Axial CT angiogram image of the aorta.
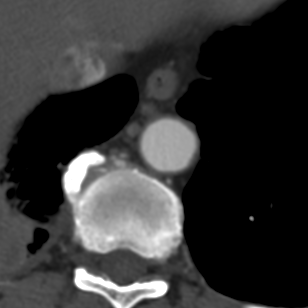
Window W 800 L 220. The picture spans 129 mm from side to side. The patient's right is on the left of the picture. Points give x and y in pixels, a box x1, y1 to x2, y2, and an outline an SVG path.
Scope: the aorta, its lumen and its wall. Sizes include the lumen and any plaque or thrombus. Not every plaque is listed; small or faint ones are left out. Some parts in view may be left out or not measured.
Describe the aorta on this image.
Aorta x1=142 y1=120 x2=195 y2=170: single lumen, without aneurysm or stenosis, 23 x 21 mm.